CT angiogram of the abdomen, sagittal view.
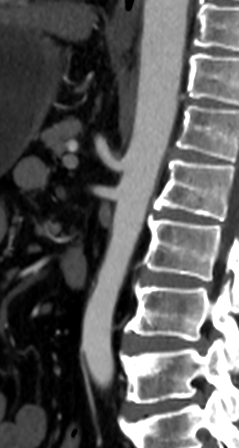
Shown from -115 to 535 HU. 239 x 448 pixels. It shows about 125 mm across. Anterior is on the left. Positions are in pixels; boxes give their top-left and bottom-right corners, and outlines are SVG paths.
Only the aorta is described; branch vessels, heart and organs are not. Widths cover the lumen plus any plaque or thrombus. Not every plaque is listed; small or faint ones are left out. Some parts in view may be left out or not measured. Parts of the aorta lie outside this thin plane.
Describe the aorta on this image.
Aorta from the descending thoracic part to the abdominal part: outline M144 0H191V8L182 34L177 102L169 135L110 314L108 344L111 372L107 382H98L84 350V322L113 238L118 204L115 192L125 172L121 170L120 163L134 138L144 38L140 28L145 11L140 6Z
- finding: no aneurysm, dissection or stenosis
- size: up to about 22 mm wide on this picture
- non-calcified plaque or thrombus: outline M188 0H191L189 6L191 8L189 21L186 22L185 12Z